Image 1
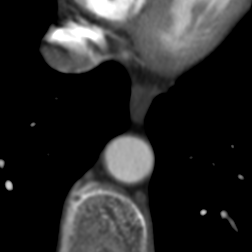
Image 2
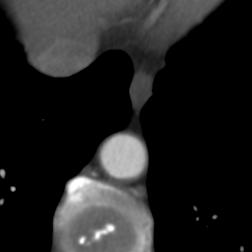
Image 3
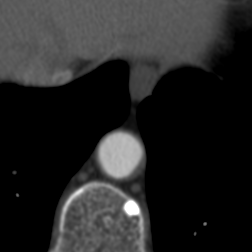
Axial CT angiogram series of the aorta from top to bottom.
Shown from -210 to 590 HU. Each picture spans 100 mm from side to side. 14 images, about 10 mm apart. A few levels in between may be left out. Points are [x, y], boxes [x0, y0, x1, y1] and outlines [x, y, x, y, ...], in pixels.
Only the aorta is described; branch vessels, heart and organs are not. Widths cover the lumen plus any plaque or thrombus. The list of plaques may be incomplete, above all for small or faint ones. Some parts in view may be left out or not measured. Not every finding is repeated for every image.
Image 3. Descending aorta [100, 133, 143, 177]: not aneurysmal, dissected or narrowed, about 18 mm across. Non-calcified plaque or thrombus: [138, 169], on the left posterior side.
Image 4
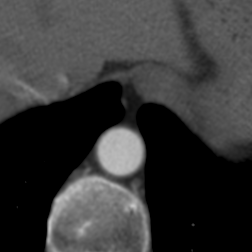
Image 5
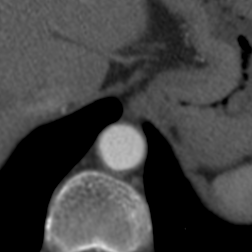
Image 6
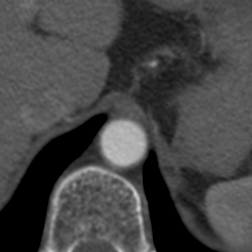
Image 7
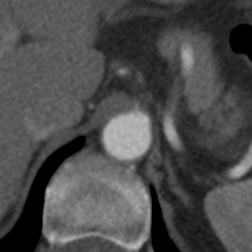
Image 5. Aorta [100, 126, 143, 169]: single lumen, without aneurysm or stenosis, diameter about 18 mm.
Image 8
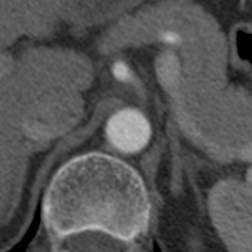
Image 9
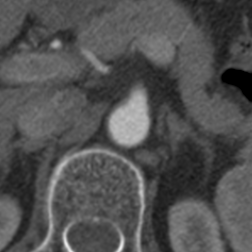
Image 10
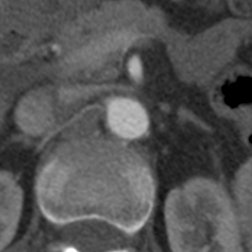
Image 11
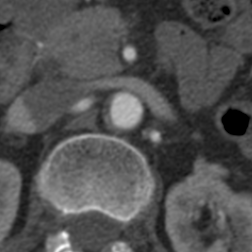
Image 8. Aorta [107, 109, 149, 150]: single lumen, without aneurysm or stenosis, 17 x 17 mm.
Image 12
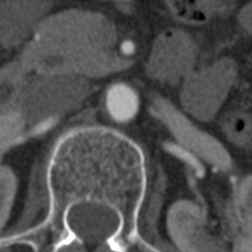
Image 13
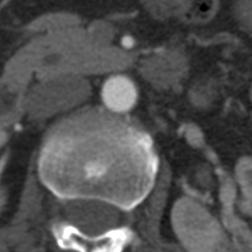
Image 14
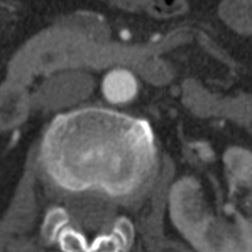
Image 12. Abdominal aorta [100, 85, 136, 122]: single lumen, without aneurysm or stenosis, diameter about 15 mm. Patent lumen: [121, 102]. Non-calcified plaque or thrombus: [103, 103], along the right wall.
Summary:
No aneurysm, dissection or stenosis on these images. Atherosclerosis, with non-calcified plaque or thrombus.